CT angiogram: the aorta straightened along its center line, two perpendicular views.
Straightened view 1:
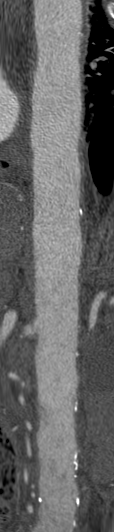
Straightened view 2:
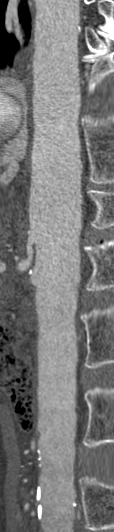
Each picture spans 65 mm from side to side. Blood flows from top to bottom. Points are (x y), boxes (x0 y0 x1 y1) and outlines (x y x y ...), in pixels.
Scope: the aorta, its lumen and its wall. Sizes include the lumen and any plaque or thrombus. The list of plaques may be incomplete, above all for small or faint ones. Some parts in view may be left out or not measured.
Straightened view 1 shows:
Aorta from the descending thoracic part to the abdominal part: (28 0 82 531)
- finding: no aneurysm, dissection or stenosis
- size: greatest width here about 28 mm
- calcified plaque: (40 499); (75 463); (77 501); (80 211)
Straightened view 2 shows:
Aorta from the descending thoracic part to the abdominal part: (27 0 81 531)
- finding: mild dilatation near the diaphragm
- size: up to about 30 mm wide on this picture
- calcified plaque: (39 458); (39 509); (74 504)
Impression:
Mild dilatation of the aorta. Aortic wall calcification.